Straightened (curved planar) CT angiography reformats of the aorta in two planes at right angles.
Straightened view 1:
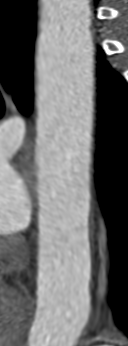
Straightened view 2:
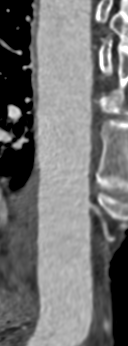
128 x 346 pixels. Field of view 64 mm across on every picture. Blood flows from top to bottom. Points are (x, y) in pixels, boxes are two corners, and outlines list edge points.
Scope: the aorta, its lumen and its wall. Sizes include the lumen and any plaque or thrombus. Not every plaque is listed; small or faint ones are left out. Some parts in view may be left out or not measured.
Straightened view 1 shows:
Aorta from the descending thoracic part to the diaphragm (33, 0)-(92, 345): not aneurysmal, dissected or narrowed, up to about 27 mm wide on this picture.
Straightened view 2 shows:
Aorta from the descending thoracic part to the diaphragm (35, 0)-(92, 345): no aneurysm, dissection or stenosis, up to about 27 mm wide on this picture.
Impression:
No aneurysm, dissection or stenosis here.